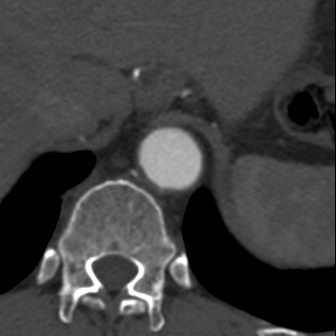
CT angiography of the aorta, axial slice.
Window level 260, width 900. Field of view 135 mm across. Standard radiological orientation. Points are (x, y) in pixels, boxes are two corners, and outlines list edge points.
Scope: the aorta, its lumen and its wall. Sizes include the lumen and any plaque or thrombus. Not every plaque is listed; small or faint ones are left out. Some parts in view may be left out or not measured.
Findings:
Aorta (139, 129)-(200, 188): single lumen, without aneurysm or stenosis, diameter about 25 mm.
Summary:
No aneurysm, dissection or stenosis here.